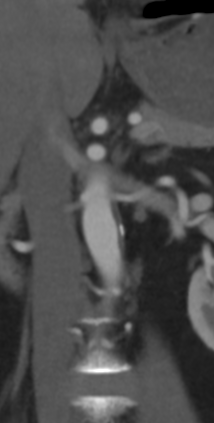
CT angiogram of the abdomen, coronal view.
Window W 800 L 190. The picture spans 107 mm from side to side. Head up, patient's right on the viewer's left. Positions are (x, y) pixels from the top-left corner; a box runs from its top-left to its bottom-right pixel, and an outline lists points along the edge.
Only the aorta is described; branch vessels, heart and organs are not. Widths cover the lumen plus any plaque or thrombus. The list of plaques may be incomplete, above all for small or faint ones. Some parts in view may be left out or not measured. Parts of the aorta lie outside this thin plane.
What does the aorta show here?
Abdominal aorta (81, 180)-(124, 289): single lumen, without aneurysm or stenosis, greatest width here about 19 mm. Non-calcified wall material: outline (111, 204) (116, 205) (121, 217) (118, 225) (112, 217); outline (118, 234) (122, 236) (123, 253) (120, 253) (117, 246).